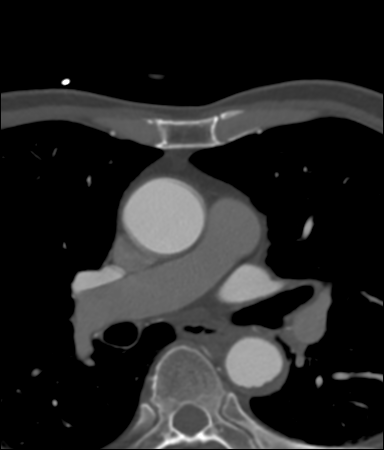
Axial CT angiography image of the chest.
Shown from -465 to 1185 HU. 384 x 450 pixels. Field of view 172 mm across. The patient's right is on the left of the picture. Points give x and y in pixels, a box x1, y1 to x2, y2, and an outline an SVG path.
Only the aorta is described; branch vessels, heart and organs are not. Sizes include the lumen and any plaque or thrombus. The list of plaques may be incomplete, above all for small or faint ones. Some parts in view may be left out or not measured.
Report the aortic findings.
Ascending aorta outline M161 177L179 180L193 188L203 201L204 207V224L197 239L188 248L171 254H158L142 249L132 240L123 224V209L131 195L144 183Z: slightly wide (borderline), with no dissection or stenosis, 37 x 34 mm. Patent lumen: about 630 HU.
Descending aorta outline M243 338L267 339L284 354L287 369L282 382L274 390L255 395L238 387L230 379L225 368V359L231 347Z: non-enhancing thickening of the wall, 28 x 25 mm. Patent lumen: near 620 HU. Wall thickening: (x=267, y=388), along the left posterior wall.